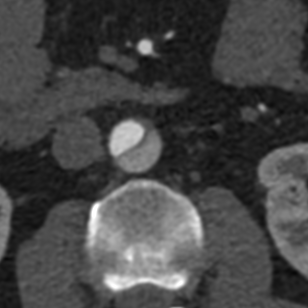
Transverse CT angiogram image through the abdomen.
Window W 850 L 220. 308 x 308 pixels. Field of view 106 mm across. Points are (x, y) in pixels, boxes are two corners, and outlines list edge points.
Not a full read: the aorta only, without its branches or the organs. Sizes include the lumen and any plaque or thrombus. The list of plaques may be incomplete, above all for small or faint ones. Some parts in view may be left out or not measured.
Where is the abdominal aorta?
Outline (125, 120) (138, 122) (158, 138) (156, 158) (138, 172) (125, 170) (109, 148) (113, 128).
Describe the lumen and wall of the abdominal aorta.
True lumen: (127, 135), along the right anterior wall, about 440 HU. False lumen: (145, 159), along the left posterior wall, near 230 HU.
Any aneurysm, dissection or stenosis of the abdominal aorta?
Dissection, with two lumens.
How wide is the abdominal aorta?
19 x 16 mm.